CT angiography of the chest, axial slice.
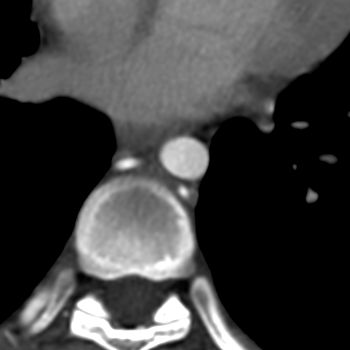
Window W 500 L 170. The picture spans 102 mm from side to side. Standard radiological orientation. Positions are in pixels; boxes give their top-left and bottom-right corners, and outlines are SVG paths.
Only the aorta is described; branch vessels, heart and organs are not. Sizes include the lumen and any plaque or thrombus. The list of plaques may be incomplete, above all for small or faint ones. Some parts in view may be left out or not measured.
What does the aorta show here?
[{"segment": "descending thoracic aorta", "location": "outline M176 140H193L204 151V164L197 173L181 176L164 164V149Z", "finding": "not aneurysmal, dissected or narrowed", "size": "about 12 mm across"}]